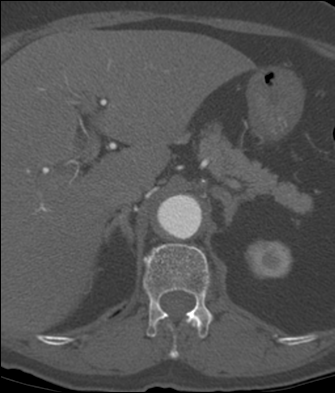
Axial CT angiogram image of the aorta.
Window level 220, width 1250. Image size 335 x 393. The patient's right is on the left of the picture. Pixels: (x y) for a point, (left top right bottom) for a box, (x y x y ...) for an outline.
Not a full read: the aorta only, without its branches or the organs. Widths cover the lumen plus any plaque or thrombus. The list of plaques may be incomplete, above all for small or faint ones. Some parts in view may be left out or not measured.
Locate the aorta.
(153 195 207 239).
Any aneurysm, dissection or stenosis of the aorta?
No dissection or stenosis seen.
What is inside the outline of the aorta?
Lumen: outline (177 195 194 199 201 211 197 228 191 235 185 237 170 233 159 221 161 205 169 198), near 460 HU. Non-calcified wall material: outline (159 203 161 204 158 211 159 223 170 234 172 233 179 239 169 239 156 230 153 223 153 213), along the right posterior wall; outline (195 198 205 206 207 222 202 231 193 236 202 217 200 215 202 211), along the left wall.